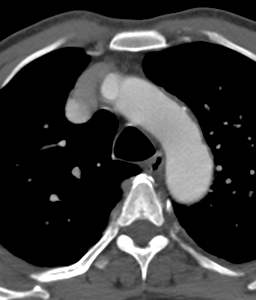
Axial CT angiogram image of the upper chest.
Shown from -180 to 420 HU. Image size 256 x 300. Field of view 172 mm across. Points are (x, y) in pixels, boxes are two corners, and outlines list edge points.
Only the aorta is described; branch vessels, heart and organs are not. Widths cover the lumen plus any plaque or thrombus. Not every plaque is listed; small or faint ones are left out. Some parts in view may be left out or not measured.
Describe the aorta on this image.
Aortic arch outline (108, 74) (144, 80) (179, 106) (184, 106) (190, 113) (190, 120) (196, 125) (200, 141) (206, 147) (212, 162) (207, 188) (197, 199) (182, 202) (170, 192) (166, 176) (166, 152) (162, 142) (143, 125) (132, 123) (115, 108) (112, 100) (104, 98) (101, 86): no aneurysm, dissection or stenosis, seen along its length, about 30 mm in width.